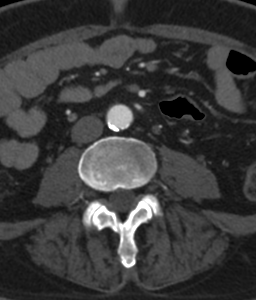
Transverse CT angiography image through the abdomen.
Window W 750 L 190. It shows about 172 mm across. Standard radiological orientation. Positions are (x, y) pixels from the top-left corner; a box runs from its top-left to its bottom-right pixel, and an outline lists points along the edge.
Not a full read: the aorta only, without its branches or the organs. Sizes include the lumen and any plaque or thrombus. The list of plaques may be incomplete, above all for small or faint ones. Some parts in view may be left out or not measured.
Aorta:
Abdominal aorta (107, 106)-(131, 131): not aneurysmal, dissected or narrowed, diameter about 17 mm. Contrast-filled lumen: outline (114, 106) (124, 106) (130, 111) (131, 119) (126, 126) (122, 125) (119, 127) (107, 118) (109, 111), about 370 HU. Wall calcification: (111, 126), on the right posterior side.
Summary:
No aneurysm, dissection or stenosis here. Atherosclerosis, with calcified plaque.